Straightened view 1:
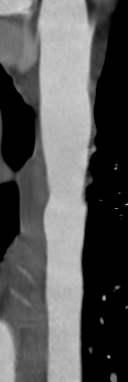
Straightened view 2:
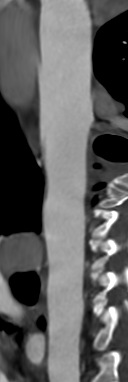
Straightened (curved planar) CT angiography reformats of the aorta in two planes at right angles.
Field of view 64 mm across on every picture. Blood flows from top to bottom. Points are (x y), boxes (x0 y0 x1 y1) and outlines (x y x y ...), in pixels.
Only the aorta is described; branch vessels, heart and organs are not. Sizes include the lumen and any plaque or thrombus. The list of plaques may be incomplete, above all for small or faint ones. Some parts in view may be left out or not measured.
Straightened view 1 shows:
Aorta from the ascending part to the descending thoracic part (39 0 91 381): normal, greatest width here about 24 mm.
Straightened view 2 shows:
Aorta from the ascending part to the descending thoracic part (39 0 92 381): normal, greatest width here about 25 mm.
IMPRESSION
Normal aorta here.